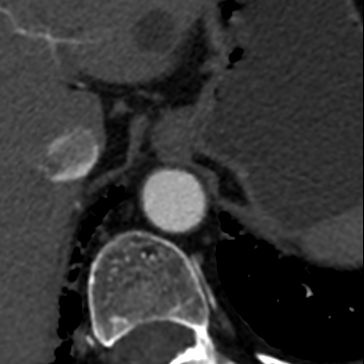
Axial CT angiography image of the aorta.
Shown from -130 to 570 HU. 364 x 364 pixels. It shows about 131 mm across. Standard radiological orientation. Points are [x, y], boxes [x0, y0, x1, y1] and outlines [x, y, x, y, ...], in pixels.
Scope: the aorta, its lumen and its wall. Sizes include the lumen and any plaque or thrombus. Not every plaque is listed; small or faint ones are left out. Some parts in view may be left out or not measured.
Aorta:
Aorta [145, 170, 203, 230]: no aneurysm, dissection or stenosis, diameter about 22 mm. Lumen: near 320 HU.
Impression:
No aneurysm, dissection or stenosis here.